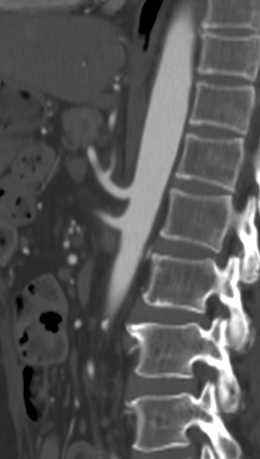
Sagittal CT angiogram reformat of the abdominal aorta.
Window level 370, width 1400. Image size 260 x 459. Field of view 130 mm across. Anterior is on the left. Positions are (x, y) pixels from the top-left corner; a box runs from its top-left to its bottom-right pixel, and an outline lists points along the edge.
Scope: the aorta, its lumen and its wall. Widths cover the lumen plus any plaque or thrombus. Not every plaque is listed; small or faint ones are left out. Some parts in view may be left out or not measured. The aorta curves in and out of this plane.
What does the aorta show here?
Aorta from the descending thoracic part to the abdominal part: outline (182, 10) (189, 11) (194, 33) (186, 119) (159, 207) (142, 247) (133, 277) (120, 304) (113, 311) (108, 311) (111, 273) (120, 247) (119, 216) (129, 202) (123, 197) (123, 188) (127, 188) (135, 176) (149, 99) (163, 53) (165, 38) (175, 17)
- finding: single lumen, without aneurysm or stenosis
- size: greatest width here about 20 mm